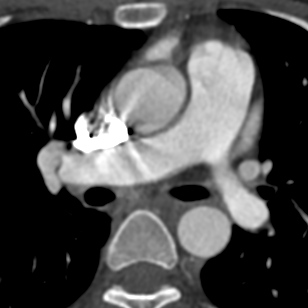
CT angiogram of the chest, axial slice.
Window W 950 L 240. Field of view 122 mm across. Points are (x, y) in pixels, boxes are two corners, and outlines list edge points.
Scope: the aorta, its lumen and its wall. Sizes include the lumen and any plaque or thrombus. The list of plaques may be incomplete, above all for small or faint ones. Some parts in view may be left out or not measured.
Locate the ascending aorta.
(111, 69)-(184, 132).
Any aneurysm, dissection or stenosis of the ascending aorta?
Normal.
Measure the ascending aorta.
28 x 25 mm.
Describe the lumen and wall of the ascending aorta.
Contrast-filled lumen: near 410 HU.
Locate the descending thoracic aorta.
(179, 207)-(228, 257).
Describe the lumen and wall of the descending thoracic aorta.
Contrast-filled lumen: about 420 HU.
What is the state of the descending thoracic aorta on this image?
Normal.
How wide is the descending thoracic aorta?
About 20 mm across.